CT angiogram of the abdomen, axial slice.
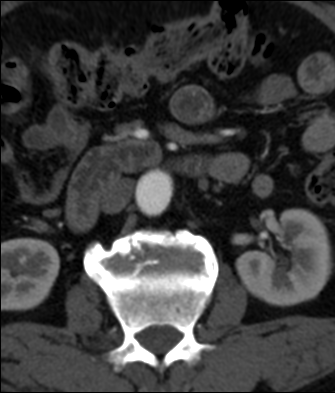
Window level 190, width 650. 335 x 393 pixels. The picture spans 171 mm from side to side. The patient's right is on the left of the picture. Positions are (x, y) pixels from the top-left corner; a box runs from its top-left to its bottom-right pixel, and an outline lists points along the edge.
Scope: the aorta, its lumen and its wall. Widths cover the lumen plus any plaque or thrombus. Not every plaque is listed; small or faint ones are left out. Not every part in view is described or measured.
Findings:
Abdominal aorta (138, 173)-(169, 213): no aneurysm, dissection or stenosis, short axis about 16 mm (oblique cut). Contrast-filled lumen: about 310 HU.
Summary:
No aneurysm, dissection or stenosis here.